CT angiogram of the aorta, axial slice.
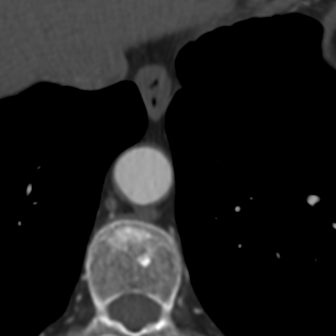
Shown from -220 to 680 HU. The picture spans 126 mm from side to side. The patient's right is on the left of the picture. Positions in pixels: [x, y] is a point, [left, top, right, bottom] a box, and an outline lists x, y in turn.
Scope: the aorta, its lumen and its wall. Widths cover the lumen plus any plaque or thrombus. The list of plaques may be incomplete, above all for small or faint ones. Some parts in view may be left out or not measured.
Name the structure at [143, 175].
Patent lumen of the aorta.
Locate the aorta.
[116, 148, 170, 202].
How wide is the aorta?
About 21 mm across.
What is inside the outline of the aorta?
Patent lumen: about 360 HU.
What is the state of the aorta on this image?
Not aneurysmal, dissected or narrowed.